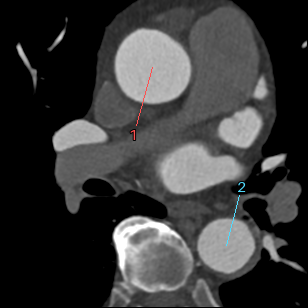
Transverse CT angiography image through the chest.
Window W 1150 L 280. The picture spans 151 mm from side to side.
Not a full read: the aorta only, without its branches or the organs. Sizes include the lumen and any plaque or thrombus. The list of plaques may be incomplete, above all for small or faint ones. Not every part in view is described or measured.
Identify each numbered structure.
1. Lumen of the proximal ascending aorta.
2. Lumen of the descending thoracic aorta.
Borderline calibre of the proximal ascending aorta.